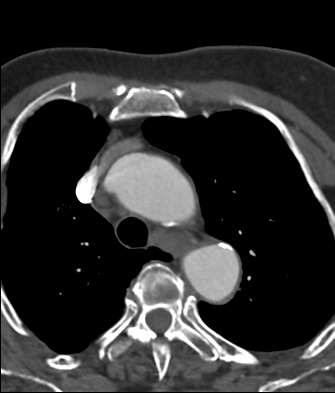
Axial CT angiogram image of the chest.
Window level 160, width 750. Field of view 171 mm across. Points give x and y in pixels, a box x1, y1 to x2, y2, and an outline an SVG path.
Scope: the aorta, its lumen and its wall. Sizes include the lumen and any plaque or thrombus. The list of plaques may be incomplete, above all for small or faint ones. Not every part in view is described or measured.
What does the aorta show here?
Ascending aorta: outline M131 153H143L168 161L185 178L193 195L192 212L185 219H181L171 226H165L160 220L148 218L131 210L116 193L105 186V178L111 167L123 156Z
- finding: single lumen, without aneurysm or stenosis
- size: about 31 mm wide, cut at a slant
Descending thoracic aorta: outline M213 244L223 245L231 250L235 254L237 262V277L232 290L220 299H208L201 294L191 283L183 266V260L194 250Z
- finding: not aneurysmal, dissected or narrowed
- size: about 28 mm across
- lumen: about 310 HU
- calcified plaque: (x=223, y=245), on the left anterior side